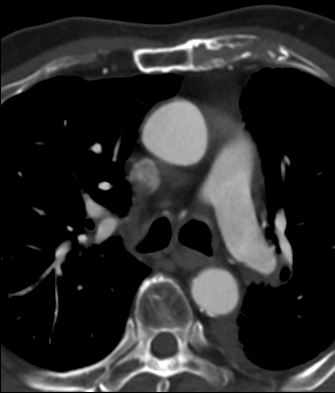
Transverse CT angiography image through the chest.
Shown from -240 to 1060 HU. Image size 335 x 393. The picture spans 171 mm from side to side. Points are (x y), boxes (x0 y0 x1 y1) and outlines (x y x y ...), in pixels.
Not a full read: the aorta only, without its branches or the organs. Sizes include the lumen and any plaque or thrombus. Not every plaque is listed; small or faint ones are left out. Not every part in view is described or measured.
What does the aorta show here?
Ascending aorta outline (174 101 190 102 198 109 205 122 205 151 194 163 176 164 161 159 143 142 144 126 151 115 160 107): no aneurysm, dissection or stenosis, measuring 34 by 32 mm.
Descending thoracic aorta outline (207 269 221 269 233 277 236 283 237 299 231 311 218 316 208 316 198 308 193 297 193 279): no aneurysm, dissection or stenosis, 25 x 23 mm.